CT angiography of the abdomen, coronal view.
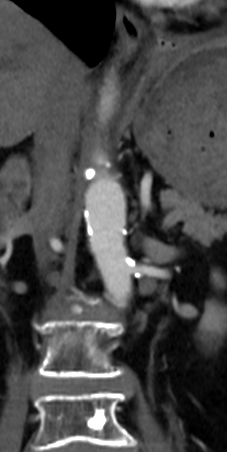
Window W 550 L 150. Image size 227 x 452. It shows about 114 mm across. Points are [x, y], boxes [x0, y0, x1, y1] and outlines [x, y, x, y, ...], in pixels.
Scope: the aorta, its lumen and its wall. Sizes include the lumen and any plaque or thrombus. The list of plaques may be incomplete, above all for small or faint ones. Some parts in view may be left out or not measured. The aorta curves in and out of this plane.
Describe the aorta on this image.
Abdominal aorta [84, 168, 131, 306]: no aneurysm, dissection or stenosis, up to about 20 mm wide on this picture. Calcified plaque: [86, 214]; [90, 174]; [90, 231]; [124, 232]; [128, 262].